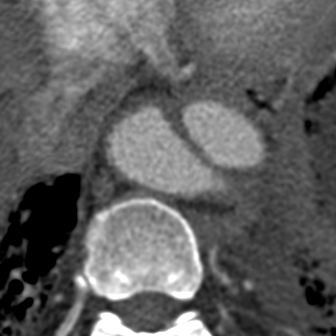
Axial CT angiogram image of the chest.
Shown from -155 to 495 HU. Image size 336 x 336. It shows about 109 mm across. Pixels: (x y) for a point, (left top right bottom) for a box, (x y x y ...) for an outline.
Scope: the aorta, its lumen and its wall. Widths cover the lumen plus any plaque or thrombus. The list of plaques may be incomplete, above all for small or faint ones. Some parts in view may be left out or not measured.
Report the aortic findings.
Descending thoracic aorta: (106 95 262 202)
- finding: dissection, with two lumens
- size: about 33 mm wide, cut at a slant
- true lumen: (227 137), on the left side
- false lumen: (149 151), on the right side, near 250 HU
- non-calcified wall material: (238 181), on the left side, near 50 HU